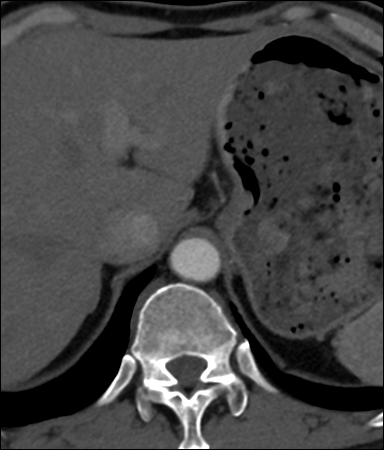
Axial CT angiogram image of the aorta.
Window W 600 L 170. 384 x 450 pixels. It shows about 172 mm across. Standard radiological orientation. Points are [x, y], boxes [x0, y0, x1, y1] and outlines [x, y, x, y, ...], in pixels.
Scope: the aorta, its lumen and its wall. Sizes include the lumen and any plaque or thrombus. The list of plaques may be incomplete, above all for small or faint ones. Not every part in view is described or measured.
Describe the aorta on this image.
Aorta: [173, 239, 218, 279]
- finding: no aneurysm, dissection or stenosis
- size: measuring 21 by 18 mm
- lumen: about 240 HU